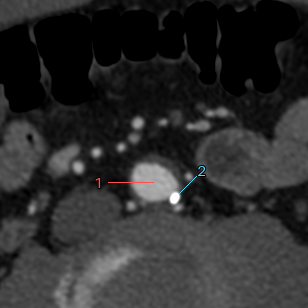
Transverse CT angiography image through the abdomen.
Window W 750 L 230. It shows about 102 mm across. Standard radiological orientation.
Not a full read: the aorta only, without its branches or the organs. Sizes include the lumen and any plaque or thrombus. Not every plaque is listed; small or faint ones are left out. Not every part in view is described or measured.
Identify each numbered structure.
1. Lumen of the abdominal aorta.
2. Wall calcification in the abdominal aorta.
No aneurysm, dissection or stenosis here. Atherosclerosis, with aortic wall calcification.